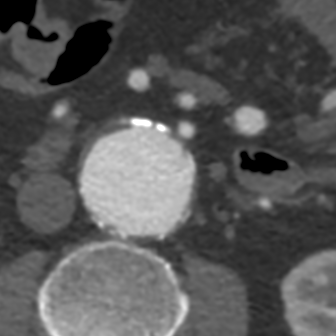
Axial CT angiography image of the abdomen.
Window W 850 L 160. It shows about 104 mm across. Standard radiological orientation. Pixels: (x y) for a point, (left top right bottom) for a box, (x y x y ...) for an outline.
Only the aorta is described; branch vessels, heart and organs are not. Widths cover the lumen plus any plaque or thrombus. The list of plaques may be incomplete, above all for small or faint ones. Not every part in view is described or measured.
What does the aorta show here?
Abdominal aorta (77 118 194 236): aneurysm, measuring 38 by 36 mm. Contrast-filled lumen: near 370 HU. Non-calcified wall material: (111 128), on the right anterior side. Calcified plaque: (146 123), on the anterior side; (160 127), along the left anterior wall.